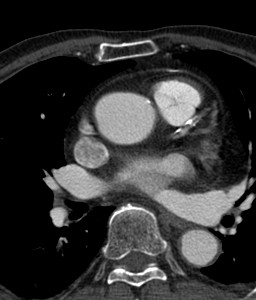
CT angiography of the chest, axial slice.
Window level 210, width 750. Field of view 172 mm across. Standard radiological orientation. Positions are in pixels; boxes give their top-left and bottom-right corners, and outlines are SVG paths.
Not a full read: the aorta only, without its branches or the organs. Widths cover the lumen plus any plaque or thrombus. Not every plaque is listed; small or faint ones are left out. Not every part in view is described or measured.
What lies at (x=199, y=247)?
Lumen of the descending aorta.
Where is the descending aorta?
Outline M191 230L205 231L215 236L220 241L219 252L211 263L192 266L181 258L179 253L180 235L184 231Z.
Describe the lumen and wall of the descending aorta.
Lumen: about 330 HU.
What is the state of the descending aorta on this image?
No aneurysm, dissection or stenosis.
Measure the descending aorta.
Measuring 29 by 25 mm.